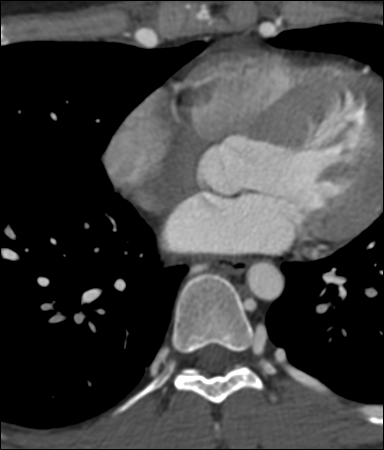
Transverse CT angiography image through the chest.
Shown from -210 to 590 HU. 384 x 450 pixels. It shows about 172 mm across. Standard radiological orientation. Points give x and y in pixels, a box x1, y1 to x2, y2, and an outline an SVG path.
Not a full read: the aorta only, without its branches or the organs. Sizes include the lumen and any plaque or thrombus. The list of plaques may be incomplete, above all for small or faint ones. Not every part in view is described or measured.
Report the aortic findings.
Descending aorta outline M258 264L272 267L279 276V290L273 296H260L251 286V270Z: not aneurysmal, dissected or narrowed, measuring 16 by 13 mm. Patent lumen: near 300 HU.